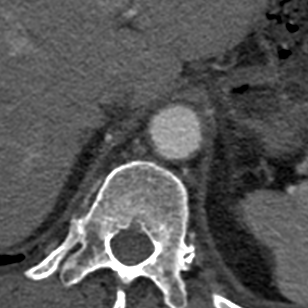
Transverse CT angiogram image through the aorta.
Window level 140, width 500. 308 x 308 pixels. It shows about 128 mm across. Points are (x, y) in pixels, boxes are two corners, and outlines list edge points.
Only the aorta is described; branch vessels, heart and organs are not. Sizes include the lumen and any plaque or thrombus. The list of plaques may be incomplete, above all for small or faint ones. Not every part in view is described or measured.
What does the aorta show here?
Aorta: (150, 105)-(200, 159)
- finding: not aneurysmal, dissected or narrowed
- size: about 22 mm across